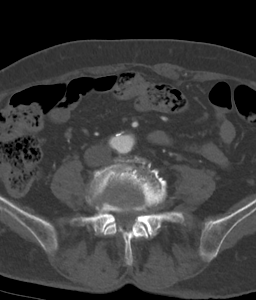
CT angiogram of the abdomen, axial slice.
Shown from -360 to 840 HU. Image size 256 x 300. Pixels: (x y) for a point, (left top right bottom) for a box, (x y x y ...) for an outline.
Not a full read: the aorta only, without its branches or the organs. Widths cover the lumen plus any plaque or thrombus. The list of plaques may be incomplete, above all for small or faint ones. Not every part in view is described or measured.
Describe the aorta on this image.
Abdominal aorta (109 132 135 154): single lumen, without aneurysm or stenosis. Patent lumen: outline (115 136 129 136 132 138 130 149 126 152 121 152 113 147 111 140), about 420 HU. Wall calcification: (118 135), along the right anterior wall.